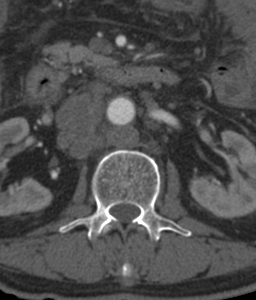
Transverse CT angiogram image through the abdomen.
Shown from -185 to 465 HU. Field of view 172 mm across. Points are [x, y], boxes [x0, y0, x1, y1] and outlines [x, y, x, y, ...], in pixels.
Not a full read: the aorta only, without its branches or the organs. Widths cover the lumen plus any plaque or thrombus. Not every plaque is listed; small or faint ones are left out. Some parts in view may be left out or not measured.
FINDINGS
Abdominal aorta outline [118, 96, 126, 97, 134, 105, 133, 118, 124, 125, 113, 124, 107, 117, 109, 104]: single lumen, without aneurysm or stenosis, about 19 mm across.
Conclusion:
No aneurysm, dissection or stenosis here.